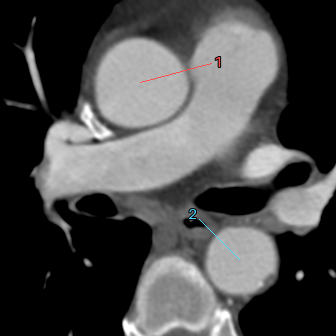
Transverse CT angiogram image through the chest.
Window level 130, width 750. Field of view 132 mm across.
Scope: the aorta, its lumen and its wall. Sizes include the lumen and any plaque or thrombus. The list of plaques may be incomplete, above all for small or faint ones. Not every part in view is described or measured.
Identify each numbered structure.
1. Contrast-filled lumen of the ascending aorta.
2. Contrast-filled lumen of the descending thoracic aorta.
Borderline calibre of the ascending aorta.